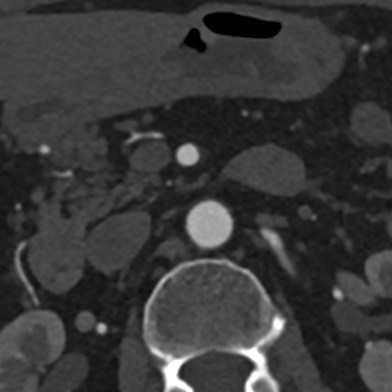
Axial CT angiogram image of the abdomen.
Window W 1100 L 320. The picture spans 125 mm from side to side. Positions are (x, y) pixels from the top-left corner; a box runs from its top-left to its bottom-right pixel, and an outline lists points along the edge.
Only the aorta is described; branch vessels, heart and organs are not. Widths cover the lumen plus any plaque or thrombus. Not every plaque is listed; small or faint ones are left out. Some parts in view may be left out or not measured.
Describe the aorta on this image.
Abdominal aorta (188, 203)-(233, 246): single lumen, without aneurysm or stenosis, about 14 mm across.